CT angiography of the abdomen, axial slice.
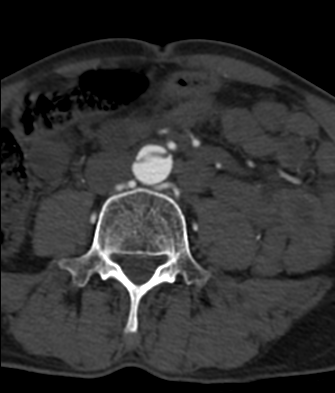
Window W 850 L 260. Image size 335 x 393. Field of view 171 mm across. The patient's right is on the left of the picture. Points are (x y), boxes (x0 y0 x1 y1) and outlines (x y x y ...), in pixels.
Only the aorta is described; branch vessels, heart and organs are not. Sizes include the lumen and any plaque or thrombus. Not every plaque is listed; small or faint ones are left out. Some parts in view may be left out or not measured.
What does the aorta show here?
Abdominal aorta outline (146 145 163 147 171 156 172 167 165 180 160 184 144 184 132 172 132 164 136 156): dissection, with two lumens, measuring 21 by 20 mm. True lumen: (147 150), along the anterior wall. False lumen: outline (154 153 158 153 161 157 171 156 172 167 160 184 158 182 144 184 132 172 132 164 142 161 145 156), near 500 HU.